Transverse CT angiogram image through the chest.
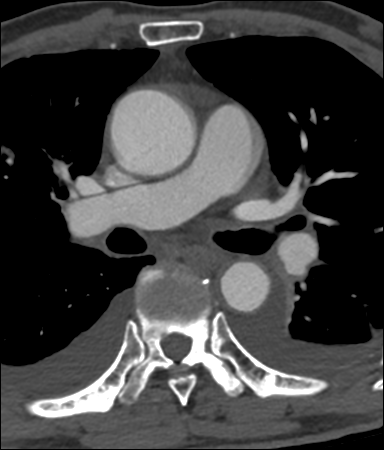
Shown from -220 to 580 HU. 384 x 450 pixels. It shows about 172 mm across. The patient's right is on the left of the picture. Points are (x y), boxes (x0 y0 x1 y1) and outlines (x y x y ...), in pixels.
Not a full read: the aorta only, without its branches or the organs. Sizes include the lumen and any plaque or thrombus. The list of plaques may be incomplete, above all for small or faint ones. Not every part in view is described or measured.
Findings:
Ascending aorta outline (136 92 158 92 166 95 185 113 191 125 192 145 189 154 179 164 161 173 129 170 120 162 119 152 114 144 113 121 116 109 124 98): borderline in width, below aneurysm size; no dissection or stenosis, 38 x 36 mm.
Descending aorta outline (238 263 252 264 266 276 264 298 251 309 238 309 232 306 222 290 224 276): no aneurysm, dissection or stenosis, measuring 21 by 20 mm.
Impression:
Borderline calibre of the ascending aorta.